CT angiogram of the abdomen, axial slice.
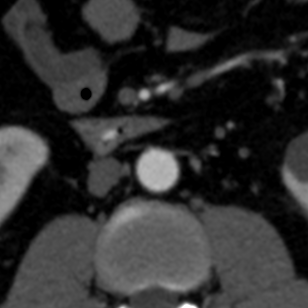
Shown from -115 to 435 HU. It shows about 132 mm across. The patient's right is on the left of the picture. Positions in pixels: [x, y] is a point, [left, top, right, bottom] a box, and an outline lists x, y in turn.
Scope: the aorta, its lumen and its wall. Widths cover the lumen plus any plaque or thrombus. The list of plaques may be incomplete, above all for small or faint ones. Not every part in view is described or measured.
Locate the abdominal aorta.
[139, 151, 175, 188].
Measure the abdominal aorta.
Diameter about 16 mm.
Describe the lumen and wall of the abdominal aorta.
Patent lumen: near 260 HU.
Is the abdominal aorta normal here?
Normal.